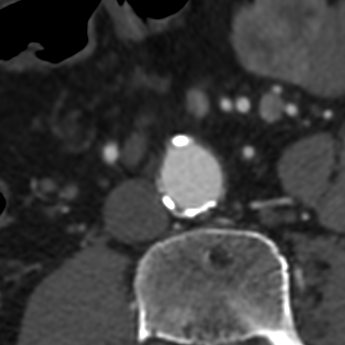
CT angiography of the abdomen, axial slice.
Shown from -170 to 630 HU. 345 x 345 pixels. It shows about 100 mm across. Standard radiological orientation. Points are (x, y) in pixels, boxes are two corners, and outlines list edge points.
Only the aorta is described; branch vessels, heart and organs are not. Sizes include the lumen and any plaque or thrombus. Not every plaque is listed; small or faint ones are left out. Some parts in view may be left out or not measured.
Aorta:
Abdominal aorta (158, 141)-(221, 216): not aneurysmal, dissected or narrowed, 22 x 19 mm. Lumen: (191, 180), about 370 HU. Calcified plaque: (169, 203), on the right posterior side; (183, 142), on the anterior side; (191, 212), on the posterior side.
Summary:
No aneurysm, dissection or stenosis here. Atherosclerosis, with calcified plaque.